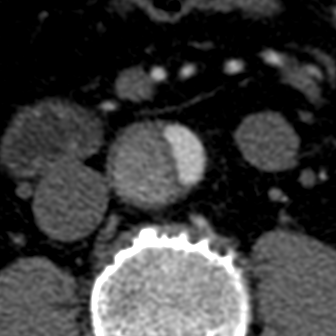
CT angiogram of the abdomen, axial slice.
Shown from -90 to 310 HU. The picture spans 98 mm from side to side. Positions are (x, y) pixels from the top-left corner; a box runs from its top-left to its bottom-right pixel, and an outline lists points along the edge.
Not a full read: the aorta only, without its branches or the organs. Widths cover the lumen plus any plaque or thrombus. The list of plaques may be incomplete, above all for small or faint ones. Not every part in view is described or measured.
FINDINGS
Abdominal aorta outline (139, 125) (186, 127) (202, 146) (200, 176) (165, 202) (133, 202) (111, 180) (111, 149) (125, 132): dissection, measuring 28 by 23 mm. True lumen: (187, 152), on the left side. False lumen: outline (130, 150) (147, 155) (147, 163) (131, 168) (135, 182) (146, 178) (147, 168) (166, 167) (159, 184) (147, 181) (156, 194) (166, 191) (163, 200) (148, 200) (144, 190) (136, 196) (121, 193) (115, 175) (120, 163) (132, 167) (126, 161), on the right posterior side, about 100 HU. Non-calcified plaque or thrombus: outline (139, 125) (163, 127) (161, 135) (170, 146) (175, 166) (165, 165) (158, 149) (154, 153) (158, 165) (148, 167) (148, 155) (126, 144) (117, 153) (120, 162) (115, 164) (115, 170) (109, 170) (109, 155) (116, 141), along the right anterior wall; (173, 176), on the left posterior side.
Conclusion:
Dissection of the abdominal aorta.